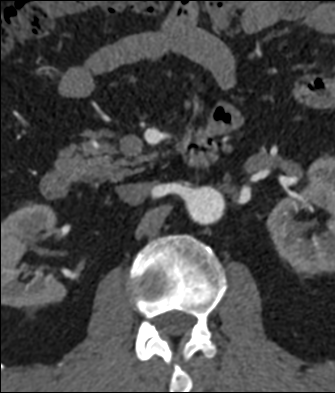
Transverse CT angiogram image through the abdomen.
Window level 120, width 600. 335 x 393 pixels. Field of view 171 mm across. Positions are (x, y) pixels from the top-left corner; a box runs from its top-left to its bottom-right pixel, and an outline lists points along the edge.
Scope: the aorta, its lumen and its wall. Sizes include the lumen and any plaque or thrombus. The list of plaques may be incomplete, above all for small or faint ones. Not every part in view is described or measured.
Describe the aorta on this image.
Abdominal aorta outline (202, 187) (210, 187) (220, 195) (223, 201) (222, 212) (211, 222) (195, 220) (187, 206) (186, 193): single lumen, without aneurysm or stenosis, diameter about 19 mm.